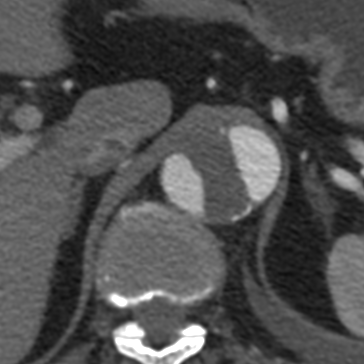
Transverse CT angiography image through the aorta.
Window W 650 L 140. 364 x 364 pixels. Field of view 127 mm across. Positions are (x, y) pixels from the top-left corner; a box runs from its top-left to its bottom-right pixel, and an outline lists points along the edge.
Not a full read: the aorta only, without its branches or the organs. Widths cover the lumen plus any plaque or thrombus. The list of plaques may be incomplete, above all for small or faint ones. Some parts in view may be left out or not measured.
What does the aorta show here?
Aorta outline (211, 115) (234, 116) (254, 126) (270, 140) (279, 161) (277, 177) (266, 200) (254, 212) (233, 223) (211, 223) (189, 216) (171, 200) (163, 183) (165, 159) (173, 140) (190, 122): dissected, with a true and a false lumen, diameter about 39 mm. True lumen: outline (238, 126) (262, 132) (275, 147) (279, 161) (277, 177) (270, 192) (260, 200) (250, 196) (234, 154) (230, 131), along the left wall. False lumen: outline (173, 155) (187, 159) (200, 178) (200, 212) (191, 212) (171, 200) (165, 188) (163, 174) (167, 159), on the right side, near 240 HU. Non-calcified plaque or thrombus: outline (211, 115) (244, 120) (243, 125) (229, 131) (229, 140) (249, 196) (261, 202) (256, 209) (248, 202) (245, 211) (240, 216) (232, 216) (227, 223) (211, 223) (196, 217) (203, 210) (201, 178) (187, 158) (181, 154) (168, 154) (182, 128), about 30 HU.